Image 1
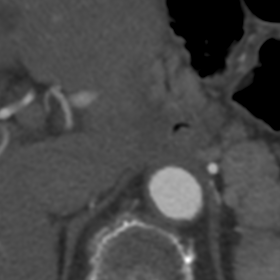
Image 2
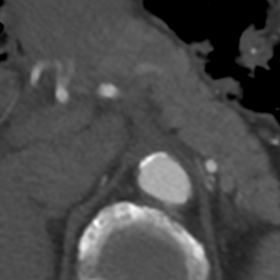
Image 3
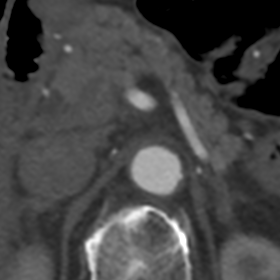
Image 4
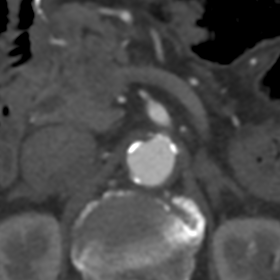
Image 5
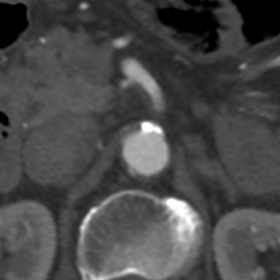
CT angiography of the aorta, axial stack going downward.
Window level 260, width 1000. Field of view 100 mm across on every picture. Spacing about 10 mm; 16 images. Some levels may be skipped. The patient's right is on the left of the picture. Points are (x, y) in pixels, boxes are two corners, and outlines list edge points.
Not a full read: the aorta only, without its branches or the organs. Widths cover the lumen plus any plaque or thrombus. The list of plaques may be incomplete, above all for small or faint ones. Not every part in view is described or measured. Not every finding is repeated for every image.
Image 4. Abdominal aorta (123, 131)-(177, 186): single lumen, without aneurysm or stenosis, about 20 mm across. Contrast-filled lumen: (152, 163). Non-calcified plaque or thrombus: (140, 135), on the right anterior side. Calcified plaque: (133, 147), on the right anterior side; (137, 180), along the right posterior wall; (172, 147), on the left anterior side.
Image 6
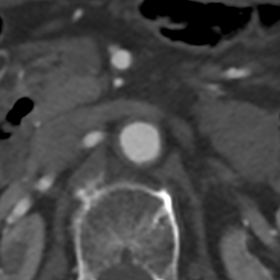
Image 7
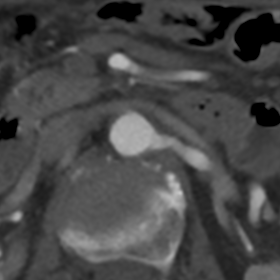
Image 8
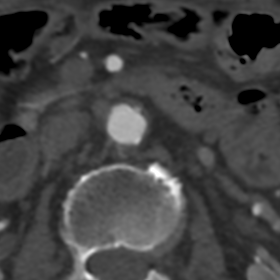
Image 8. Abdominal aorta (108, 104)-(145, 143): not aneurysmal, dissected or narrowed, 15 x 14 mm.
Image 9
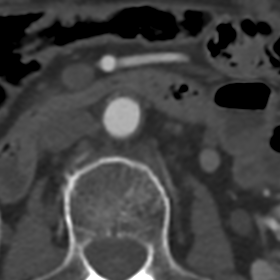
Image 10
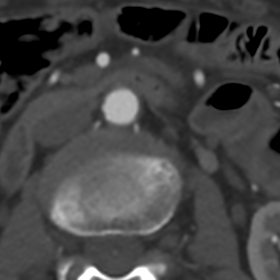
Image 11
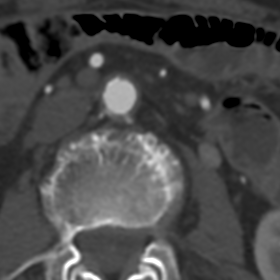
Image 11. Abdominal aorta (104, 78)-(135, 115): no aneurysm, dissection or stenosis, 14 x 11 mm.
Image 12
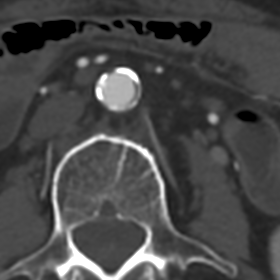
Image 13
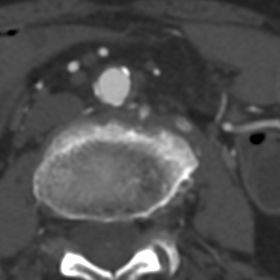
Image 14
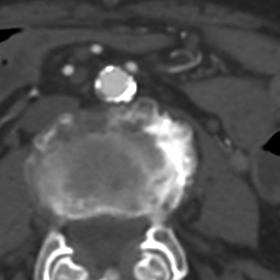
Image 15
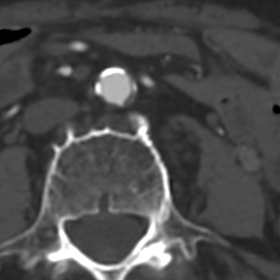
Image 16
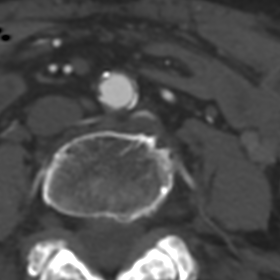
Image 14. Abdominal aorta (97, 65)-(137, 101): not aneurysmal, dissected or narrowed, measuring 15 by 13 mm. Contrast-filled lumen: (113, 83). Calcified plaque: (98, 84), on the right side; (109, 68), on the anterior side; (131, 90), on the left posterior side.
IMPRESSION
No aneurysm, dissection or stenosis on these images. Atherosclerosis, with calcified and non-calcified wall material.